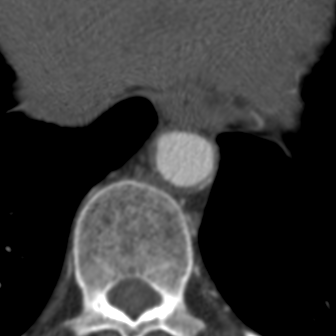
CT angiogram of the aorta, axial slice.
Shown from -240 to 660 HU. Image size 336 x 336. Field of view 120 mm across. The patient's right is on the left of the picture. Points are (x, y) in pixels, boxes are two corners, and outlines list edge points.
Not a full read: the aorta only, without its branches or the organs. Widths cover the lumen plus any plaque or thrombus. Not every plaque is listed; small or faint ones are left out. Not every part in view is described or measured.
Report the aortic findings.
Aorta outline (173, 132) (194, 134) (211, 146) (211, 170) (195, 184) (179, 186) (157, 168) (157, 142) (163, 134): not aneurysmal, dissected or narrowed, about 20 mm across.